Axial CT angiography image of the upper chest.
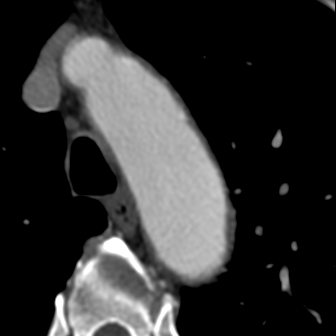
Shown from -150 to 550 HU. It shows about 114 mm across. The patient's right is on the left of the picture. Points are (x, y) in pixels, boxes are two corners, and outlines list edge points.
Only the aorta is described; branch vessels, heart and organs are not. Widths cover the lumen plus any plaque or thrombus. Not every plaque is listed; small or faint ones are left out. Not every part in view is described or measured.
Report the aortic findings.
Aortic arch outline (75, 37) (100, 37) (116, 51) (130, 55) (160, 79) (185, 110) (187, 122) (215, 164) (225, 189) (227, 246) (223, 262) (209, 276) (183, 278) (155, 254) (112, 148) (94, 127) (82, 91) (62, 73) (64, 46): no aneurysm, dissection or stenosis, seen along its length, about 30 mm in width. Contrast-filled lumen: about 330 HU.